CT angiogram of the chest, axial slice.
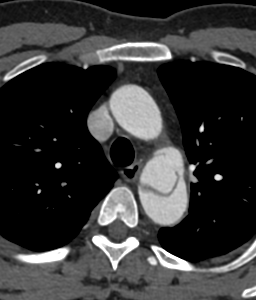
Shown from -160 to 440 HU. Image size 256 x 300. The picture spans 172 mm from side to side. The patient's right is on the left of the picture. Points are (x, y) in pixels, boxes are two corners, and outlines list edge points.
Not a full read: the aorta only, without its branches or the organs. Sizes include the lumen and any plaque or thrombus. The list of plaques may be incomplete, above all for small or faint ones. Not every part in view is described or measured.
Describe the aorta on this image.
Ascending aorta: (110, 85)-(160, 138)
- finding: no aneurysm, dissection or stenosis
- size: about 28 mm wide, cut at a slant
- lumen: near 280 HU
Descending thoracic aorta: (139, 148)-(186, 224)
- finding: dissected, with a true and a false lumen
- size: about 32 mm wide, cut at a slant
- true lumen: outline (164, 148) (173, 148) (179, 152) (179, 171) (176, 170) (174, 172) (176, 179) (171, 190) (166, 193) (159, 191) (158, 186) (156, 189) (149, 183) (141, 182) (141, 175) (147, 163) (156, 155) (155, 153) (158, 150), along the anterior wall
- false lumen: outline (181, 159) (182, 179) (186, 193) (185, 209) (181, 215) (171, 223) (163, 224) (156, 222) (145, 210) (139, 191) (145, 191) (148, 194) (152, 192) (160, 197) (169, 196) (178, 183), on the posterior side, near 290 HU
The ascending aorta is spared here and on the rest of the scan: Stanford type B.